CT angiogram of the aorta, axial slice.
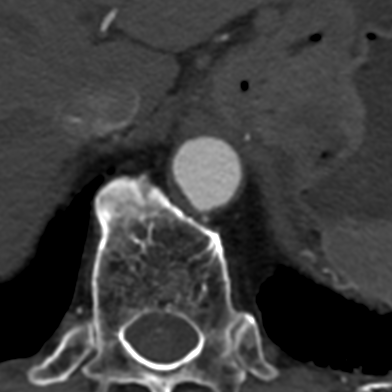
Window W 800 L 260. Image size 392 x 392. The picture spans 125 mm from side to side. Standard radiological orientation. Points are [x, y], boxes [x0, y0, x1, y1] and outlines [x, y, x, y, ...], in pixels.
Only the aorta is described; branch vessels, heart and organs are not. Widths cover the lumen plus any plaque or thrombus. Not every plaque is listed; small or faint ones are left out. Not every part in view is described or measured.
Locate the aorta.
[170, 139, 242, 211].
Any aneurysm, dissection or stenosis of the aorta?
No aneurysm, dissection or stenosis.
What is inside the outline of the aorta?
Contrast-filled lumen: outline [207, 139, 223, 143, 234, 154, 238, 171, 232, 173, 237, 174, 238, 179, 224, 201, 210, 207, 197, 207, 180, 186, 174, 164, 185, 145], near 370 HU. Non-calcified plaque or thrombus: outline [171, 176, 175, 176, 192, 200, 191, 207, 174, 194], on the right posterior side.
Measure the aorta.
Diameter about 23 mm.